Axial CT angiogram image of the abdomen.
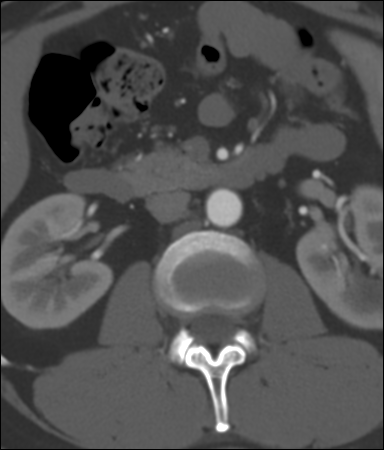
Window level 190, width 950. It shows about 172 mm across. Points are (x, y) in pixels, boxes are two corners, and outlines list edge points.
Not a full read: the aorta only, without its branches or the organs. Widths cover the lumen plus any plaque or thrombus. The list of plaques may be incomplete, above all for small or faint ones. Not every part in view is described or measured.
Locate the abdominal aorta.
Outline (219, 189) (233, 192) (240, 202) (240, 214) (229, 225) (215, 224) (207, 215) (207, 201) (210, 195).
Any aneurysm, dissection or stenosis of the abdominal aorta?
Single lumen, without aneurysm or stenosis.
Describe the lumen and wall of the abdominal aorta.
Lumen: about 390 HU.
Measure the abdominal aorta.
Diameter about 16 mm.